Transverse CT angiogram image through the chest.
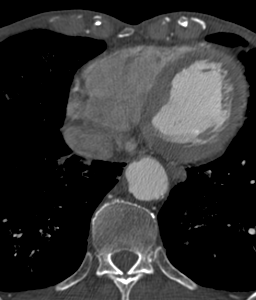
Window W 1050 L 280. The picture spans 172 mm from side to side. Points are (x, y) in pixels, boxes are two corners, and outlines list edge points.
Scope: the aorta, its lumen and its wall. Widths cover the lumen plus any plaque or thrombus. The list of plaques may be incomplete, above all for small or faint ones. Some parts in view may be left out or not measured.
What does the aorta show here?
Descending aorta (125, 157)-(167, 200): no aneurysm, dissection or stenosis, diameter about 29 mm. Contrast-filled lumen: near 400 HU.